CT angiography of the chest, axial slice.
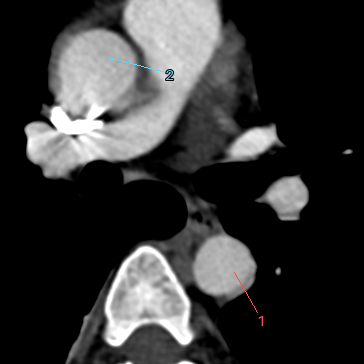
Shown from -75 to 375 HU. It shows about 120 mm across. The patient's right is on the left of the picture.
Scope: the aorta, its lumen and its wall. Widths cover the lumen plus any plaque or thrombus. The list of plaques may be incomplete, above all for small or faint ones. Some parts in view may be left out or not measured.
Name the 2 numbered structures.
1. Contrast-filled lumen of the descending thoracic aorta.
2. Contrast-filled lumen of the ascending aorta.
No aneurysm, dissection or stenosis here.